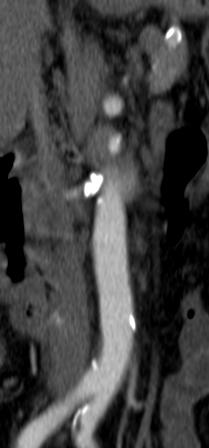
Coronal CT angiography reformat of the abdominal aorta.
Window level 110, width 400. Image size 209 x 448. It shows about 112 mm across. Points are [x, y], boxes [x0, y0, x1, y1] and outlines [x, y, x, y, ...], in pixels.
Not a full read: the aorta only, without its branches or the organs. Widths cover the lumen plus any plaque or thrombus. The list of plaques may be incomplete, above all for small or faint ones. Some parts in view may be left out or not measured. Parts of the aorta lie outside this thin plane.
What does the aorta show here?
Abdominal aorta outline [107, 189, 118, 190, 123, 215, 124, 269, 133, 329, 129, 335, 127, 359, 111, 394, 112, 401, 104, 405, 99, 401, 89, 401, 92, 395, 81, 392, 78, 387, 92, 370, 93, 362, 99, 362, 103, 354, 104, 332, 94, 232, 99, 207, 96, 201]: not aneurysmal, dissected or narrowed, up to about 16 mm wide on this picture. Wall calcification: [132, 322].